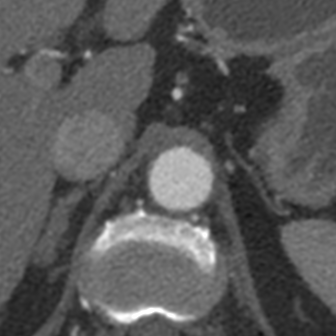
Transverse CT angiogram image through the aorta.
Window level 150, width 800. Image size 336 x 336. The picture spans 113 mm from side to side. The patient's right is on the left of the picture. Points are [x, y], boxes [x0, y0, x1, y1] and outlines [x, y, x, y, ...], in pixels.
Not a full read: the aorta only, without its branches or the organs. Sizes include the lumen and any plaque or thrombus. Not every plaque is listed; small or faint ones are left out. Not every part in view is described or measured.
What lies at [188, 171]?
Contrast-filled lumen of the aorta.
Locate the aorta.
Outline [173, 149, 198, 151, 209, 170, 209, 188, 191, 206, 162, 204, 152, 192, 152, 170, 156, 162].
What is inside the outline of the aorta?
Contrast-filled lumen: about 320 HU.
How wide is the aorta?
Diameter about 20 mm.
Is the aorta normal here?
No aneurysm, dissection or stenosis.